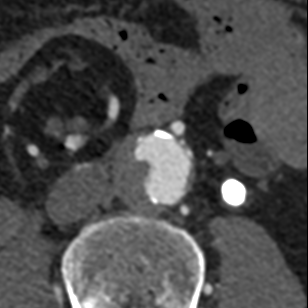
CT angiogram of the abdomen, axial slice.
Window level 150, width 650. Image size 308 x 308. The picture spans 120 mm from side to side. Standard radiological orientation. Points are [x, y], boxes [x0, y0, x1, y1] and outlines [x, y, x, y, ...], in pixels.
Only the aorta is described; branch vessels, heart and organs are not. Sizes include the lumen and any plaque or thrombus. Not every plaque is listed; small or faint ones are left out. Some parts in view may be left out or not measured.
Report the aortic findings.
Abdominal aorta outline [153, 133, 174, 134, 178, 138, 180, 145, 188, 152, 188, 173, 183, 193, 174, 202, 145, 211, 132, 206, 120, 195, 115, 181, 115, 164, 120, 150, 131, 139]: dissected segment, diameter about 30 mm. True lumen: [168, 169], along the left wall. Non-calcified wall material: [131, 177], on the right side, about 70 HU. Calcified plaque: [154, 200], along the posterior wall; [162, 134], on the anterior side.